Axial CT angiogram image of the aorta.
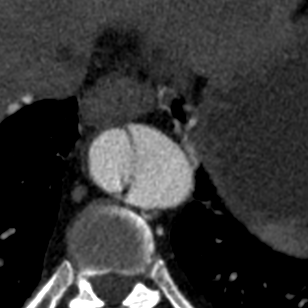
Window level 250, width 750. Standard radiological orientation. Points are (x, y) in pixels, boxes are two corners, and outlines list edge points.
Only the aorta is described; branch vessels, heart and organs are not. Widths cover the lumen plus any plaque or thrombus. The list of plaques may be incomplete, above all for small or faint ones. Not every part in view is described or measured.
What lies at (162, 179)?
False lumen of the aorta.
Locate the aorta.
Outline (128, 124) (142, 124) (160, 131) (183, 150) (188, 150) (196, 161) (192, 168) (192, 189) (175, 206) (149, 208) (142, 212) (134, 204) (126, 204) (93, 182) (89, 174) (89, 146) (106, 129) (125, 127).
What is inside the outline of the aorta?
True lumen: outline (112, 127) (125, 131) (135, 152) (131, 182) (123, 188) (118, 187) (120, 194) (117, 197) (114, 191) (110, 193) (93, 182) (89, 174) (89, 146) (103, 131), on the right side. False lumen: outline (130, 124) (142, 124) (160, 131) (179, 146) (192, 166) (192, 189) (175, 206) (154, 206) (143, 210) (140, 206) (124, 202) (136, 166) (136, 152) (127, 136), along the left wall, near 380 HU.
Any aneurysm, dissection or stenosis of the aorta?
Dissection.